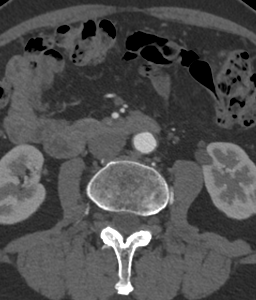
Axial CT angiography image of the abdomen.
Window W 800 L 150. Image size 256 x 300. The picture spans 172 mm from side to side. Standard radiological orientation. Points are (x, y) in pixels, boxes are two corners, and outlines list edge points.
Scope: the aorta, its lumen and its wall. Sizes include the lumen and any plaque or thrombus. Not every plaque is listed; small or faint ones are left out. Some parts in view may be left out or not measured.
Aorta:
Abdominal aorta (134, 131)-(157, 153): single lumen, without aneurysm or stenosis, about 16 mm across. Patent lumen: about 340 HU.
Impression:
No aneurysm, dissection or stenosis here.